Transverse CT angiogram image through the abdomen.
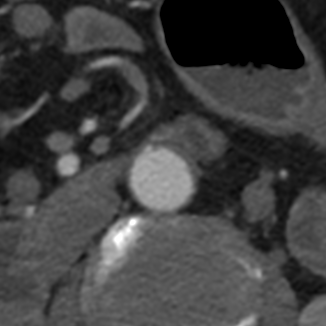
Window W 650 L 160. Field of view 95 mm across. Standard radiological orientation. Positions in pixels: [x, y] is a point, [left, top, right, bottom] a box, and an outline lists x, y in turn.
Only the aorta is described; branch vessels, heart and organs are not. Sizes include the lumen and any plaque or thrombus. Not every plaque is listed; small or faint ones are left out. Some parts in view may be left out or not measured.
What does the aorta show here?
[{"segment": "abdominal aorta", "location": "outline [147, 147, 182, 151, 196, 170, 194, 193, 173, 212, 145, 208, 130, 188, 130, 168]", "finding": "single lumen, without aneurysm or stenosis", "size": "measuring 20 by 19 mm"}]